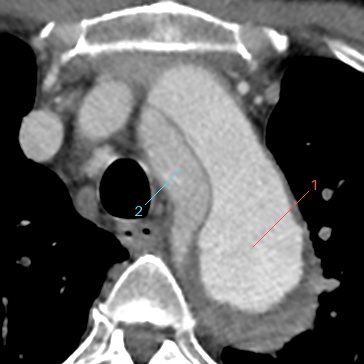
Axial CT angiography image of the upper chest.
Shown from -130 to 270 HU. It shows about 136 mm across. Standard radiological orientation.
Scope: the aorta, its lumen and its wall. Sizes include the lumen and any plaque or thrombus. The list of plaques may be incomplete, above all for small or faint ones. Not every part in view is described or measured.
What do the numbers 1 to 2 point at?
1. False lumen of the aortic arch.
2. True lumen of the aortic arch.
Aneurysm with dissection of the aortic arch.